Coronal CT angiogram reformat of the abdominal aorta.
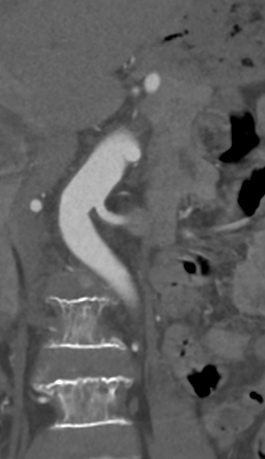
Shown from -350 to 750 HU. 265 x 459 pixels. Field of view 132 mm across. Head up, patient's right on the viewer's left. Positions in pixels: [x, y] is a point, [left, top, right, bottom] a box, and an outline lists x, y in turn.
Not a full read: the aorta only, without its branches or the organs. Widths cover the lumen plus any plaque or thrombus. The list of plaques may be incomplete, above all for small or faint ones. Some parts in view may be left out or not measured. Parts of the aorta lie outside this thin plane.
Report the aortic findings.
Aorta from the diaphragm to the abdominal part: outline [116, 132, 125, 132, 136, 141, 140, 152, 139, 158, 135, 162, 125, 163, 121, 177, 103, 200, 105, 208, 91, 209, 88, 215, 100, 239, 128, 273, 135, 293, 132, 301, 125, 299, 103, 276, 72, 252, 62, 236, 59, 225, 59, 207, 64, 189, 99, 144]
- finding: no aneurysm, dissection or stenosis
- size: up to about 19 mm wide on this picture